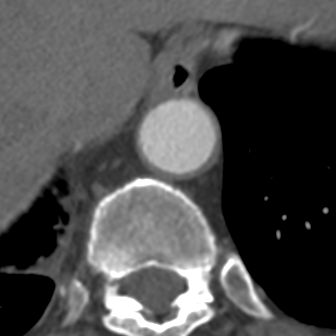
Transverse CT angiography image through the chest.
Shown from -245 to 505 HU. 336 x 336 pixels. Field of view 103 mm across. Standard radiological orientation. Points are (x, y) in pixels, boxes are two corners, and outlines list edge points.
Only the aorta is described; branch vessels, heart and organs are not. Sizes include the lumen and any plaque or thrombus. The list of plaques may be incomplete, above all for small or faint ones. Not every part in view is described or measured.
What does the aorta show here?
Descending thoracic aorta outline (165, 98) (192, 98) (219, 125) (219, 151) (202, 172) (190, 178) (165, 178) (157, 174) (139, 152) (139, 124): not aneurysmal, dissected or narrowed, measuring 25 by 25 mm. Lumen: outline (170, 100) (194, 102) (208, 116) (214, 131) (208, 158) (199, 167) (180, 174) (154, 165) (145, 156) (141, 143) (145, 118) (158, 105).